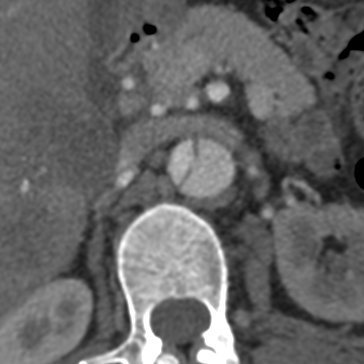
CT angiography of the abdomen, axial slice.
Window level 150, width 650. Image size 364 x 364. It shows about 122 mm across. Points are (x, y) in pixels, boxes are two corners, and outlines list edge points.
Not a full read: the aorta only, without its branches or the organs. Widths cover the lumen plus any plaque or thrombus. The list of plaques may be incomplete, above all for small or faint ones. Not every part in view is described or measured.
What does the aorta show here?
[{"segment": "abdominal aorta", "location": "outline (183, 141) (211, 141) (229, 153) (233, 172) (215, 194) (188, 194) (172, 178) (170, 160)", "finding": "dissection, with two lumens", "size": "21 x 19 mm", "true lumen": "outline (183, 141) (191, 142) (194, 160) (183, 178) (176, 181) (170, 172) (170, 160), on the right side", "false lumen": "outline (201, 141) (223, 147) (233, 163) (233, 172) (227, 182) (215, 194) (207, 196) (188, 194) (183, 188) (200, 154), on the left side, near 220 HU"}]